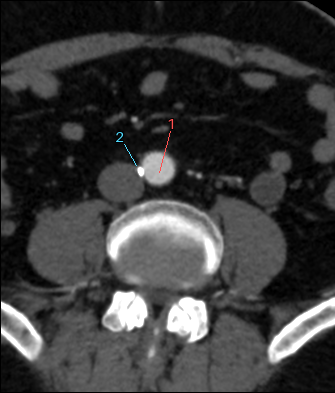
CT angiogram of the abdomen, axial slice.
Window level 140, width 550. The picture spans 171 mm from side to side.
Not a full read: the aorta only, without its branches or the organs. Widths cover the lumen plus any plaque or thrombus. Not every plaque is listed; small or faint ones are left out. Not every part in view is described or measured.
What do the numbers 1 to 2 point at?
1. Patent lumen of the abdominal aorta.
2. Wall calcification in the abdominal aorta.
No aneurysm, dissection or stenosis here. Atherosclerosis, with aortic wall calcification.